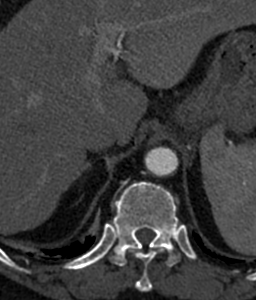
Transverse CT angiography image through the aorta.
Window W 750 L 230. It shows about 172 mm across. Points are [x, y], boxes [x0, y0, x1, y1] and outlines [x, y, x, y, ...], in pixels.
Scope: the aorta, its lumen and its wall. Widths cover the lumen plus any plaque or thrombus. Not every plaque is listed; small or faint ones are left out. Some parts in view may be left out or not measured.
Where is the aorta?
[146, 148, 176, 174].
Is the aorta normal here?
No aneurysm, dissection or stenosis.
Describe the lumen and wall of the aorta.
Contrast-filled lumen: near 320 HU.
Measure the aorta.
21 x 18 mm.